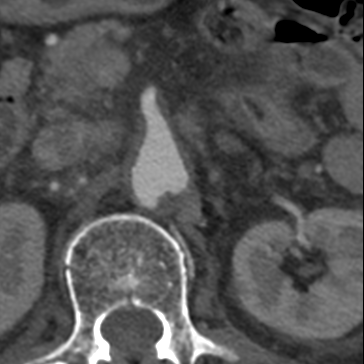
Axial CT angiography image of the abdomen.
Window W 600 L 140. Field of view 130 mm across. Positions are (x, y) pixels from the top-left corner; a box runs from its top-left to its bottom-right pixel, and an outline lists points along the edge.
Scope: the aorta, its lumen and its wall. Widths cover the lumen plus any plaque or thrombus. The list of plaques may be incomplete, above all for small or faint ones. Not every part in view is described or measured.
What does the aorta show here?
[{"segment": "abdominal aorta", "location": "(123, 143)-(192, 213)", "finding": "single lumen, without aneurysm or stenosis", "size": "measuring 25 by 24 mm", "patent lumen": "(158, 169)", "non-calcified wall material": "(128, 182), on the right posterior side; (133, 160), on the right anterior side; (168, 201), on the left posterior side"}]